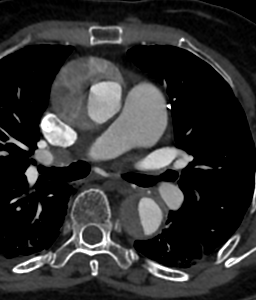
CT angiogram of the chest, axial slice.
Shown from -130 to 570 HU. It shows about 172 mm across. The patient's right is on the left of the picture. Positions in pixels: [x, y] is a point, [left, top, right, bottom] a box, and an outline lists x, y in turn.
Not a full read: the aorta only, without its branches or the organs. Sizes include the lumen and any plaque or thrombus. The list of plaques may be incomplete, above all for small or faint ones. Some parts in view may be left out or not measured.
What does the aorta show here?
Descending aorta: [121, 198, 161, 238]
- finding: dissection
- size: diameter about 28 mm
- true lumen: outline [142, 198, 154, 201, 161, 211, 160, 223, 150, 234, 144, 233, 140, 220, 138, 205], on the left side, about 340 HU
- false lumen: outline [136, 198, 140, 199, 137, 210, 143, 233, 150, 236, 146, 238, 131, 236, 125, 231, 121, 223, 123, 208, 128, 202], on the right side, about 80 HU